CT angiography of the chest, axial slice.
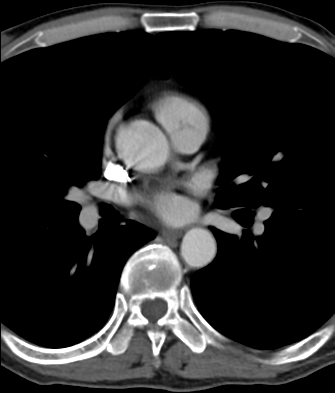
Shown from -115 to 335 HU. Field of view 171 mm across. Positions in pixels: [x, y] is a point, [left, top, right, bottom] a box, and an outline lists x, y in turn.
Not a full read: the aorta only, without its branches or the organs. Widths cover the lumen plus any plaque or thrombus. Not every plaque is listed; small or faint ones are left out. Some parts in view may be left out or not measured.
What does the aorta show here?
Descending thoracic aorta [181, 228, 214, 266]: no aneurysm, dissection or stenosis, measuring 20 by 17 mm. Patent lumen: near 210 HU.